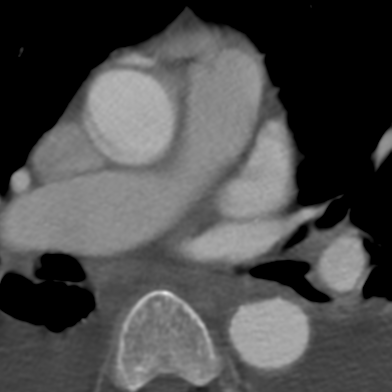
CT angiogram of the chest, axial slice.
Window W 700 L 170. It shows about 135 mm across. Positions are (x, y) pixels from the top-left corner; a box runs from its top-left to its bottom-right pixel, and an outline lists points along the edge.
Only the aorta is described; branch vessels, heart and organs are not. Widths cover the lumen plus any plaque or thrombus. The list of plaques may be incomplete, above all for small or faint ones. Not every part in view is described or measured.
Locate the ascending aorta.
(86, 68)-(174, 164).
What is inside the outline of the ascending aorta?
Patent lumen: about 290 HU.
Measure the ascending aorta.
Diameter about 32 mm.
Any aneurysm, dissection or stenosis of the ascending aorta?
Not aneurysmal, dissected or narrowed.
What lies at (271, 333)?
Patent lumen of the descending aorta.
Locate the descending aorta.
(231, 300)-(308, 367).
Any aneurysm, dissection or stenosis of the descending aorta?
Not aneurysmal, dissected or narrowed.
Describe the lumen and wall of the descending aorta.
Patent lumen: near 270 HU.
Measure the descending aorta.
Measuring 27 by 23 mm.